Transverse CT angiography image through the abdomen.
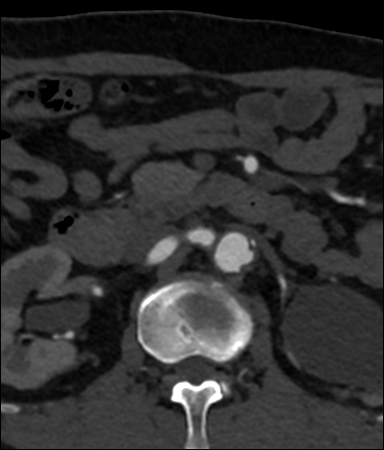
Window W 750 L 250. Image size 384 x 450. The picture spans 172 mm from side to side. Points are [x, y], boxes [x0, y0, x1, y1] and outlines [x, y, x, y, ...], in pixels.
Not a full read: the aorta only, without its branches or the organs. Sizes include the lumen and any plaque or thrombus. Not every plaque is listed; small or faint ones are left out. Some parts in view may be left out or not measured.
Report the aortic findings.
Abdominal aorta [212, 233, 257, 275]: not aneurysmal, dissected or narrowed, diameter about 20 mm. Contrast-filled lumen: [232, 252]. Non-calcified plaque or thrombus: outline [249, 246, 257, 249, 257, 258, 251, 267, 241, 270, 240, 266, 251, 261, 254, 255], along the left posterior wall.